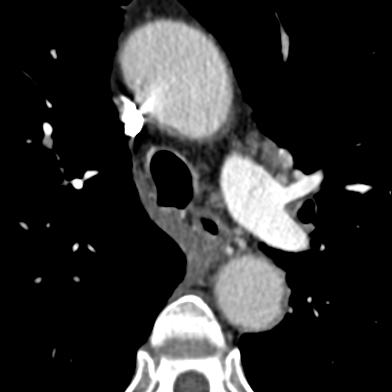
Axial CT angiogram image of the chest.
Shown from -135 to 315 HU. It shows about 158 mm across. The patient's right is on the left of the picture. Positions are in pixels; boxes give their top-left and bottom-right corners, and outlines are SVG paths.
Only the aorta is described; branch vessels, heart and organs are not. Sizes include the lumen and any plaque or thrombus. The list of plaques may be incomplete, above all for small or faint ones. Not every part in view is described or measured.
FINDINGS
Ascending aorta x1=121 y1=20 x2=231 y2=137: borderline calibre; not dissected or narrowed, short axis about 39 mm (oblique cut).
Descending aorta x1=216 y1=254 x2=291 y2=331: mild dilatation, 33 x 29 mm. Non-calcified plaque or thrombus: (x=286, y=303), along the left wall.
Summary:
Borderline calibre of the ascending aorta. Mild dilatation of the descending aorta. Atherosclerosis, with non-calcified plaque or thrombus.